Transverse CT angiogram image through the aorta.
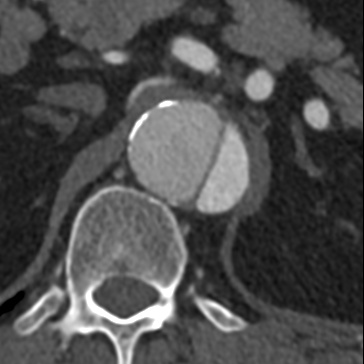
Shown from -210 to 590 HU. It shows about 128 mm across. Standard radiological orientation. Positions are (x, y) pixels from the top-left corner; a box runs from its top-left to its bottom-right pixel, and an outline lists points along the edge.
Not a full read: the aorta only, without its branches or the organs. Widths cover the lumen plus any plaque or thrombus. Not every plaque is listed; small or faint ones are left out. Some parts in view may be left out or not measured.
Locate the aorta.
(127, 99)-(248, 211).
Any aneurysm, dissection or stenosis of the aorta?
Dissection, with two lumens.
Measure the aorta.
Measuring 46 by 37 mm.
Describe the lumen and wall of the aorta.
True lumen: outline (216, 119) (224, 124) (231, 122) (241, 136) (248, 157) (248, 186) (229, 209) (200, 211) (196, 201) (215, 167) (215, 136) (222, 137) (225, 130) (223, 125) (219, 131) (215, 130), along the left posterior wall, near 330 HU. False lumen: (173, 151), on the right side, near 240 HU. Non-calcified plaque or thrombus: (191, 203), on the posterior side; (224, 116), on the left anterior side. Wall calcification: (166, 103), along the right anterior wall.